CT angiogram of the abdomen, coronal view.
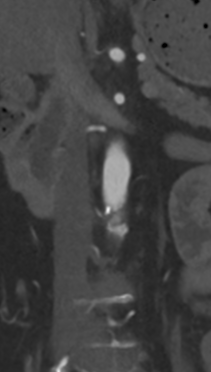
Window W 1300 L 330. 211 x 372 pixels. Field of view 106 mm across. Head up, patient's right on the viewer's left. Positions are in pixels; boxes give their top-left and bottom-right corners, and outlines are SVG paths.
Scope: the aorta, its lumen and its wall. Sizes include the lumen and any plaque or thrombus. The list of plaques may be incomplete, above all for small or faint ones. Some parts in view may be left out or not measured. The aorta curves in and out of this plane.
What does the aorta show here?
[{"segment": "abdominal aorta", "location": "outline M111 144H119L129 161V176L123 207L117 211H107L104 207L106 202L103 195V167Z", "finding": "single lumen, without aneurysm or stenosis", "size": "greatest width here about 13 mm"}]